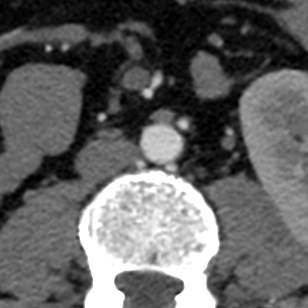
Axial CT angiography image of the abdomen.
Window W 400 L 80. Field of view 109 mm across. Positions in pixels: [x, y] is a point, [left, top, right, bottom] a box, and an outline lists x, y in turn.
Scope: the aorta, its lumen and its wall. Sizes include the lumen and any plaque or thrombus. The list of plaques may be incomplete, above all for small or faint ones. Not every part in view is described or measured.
FINDINGS
Abdominal aorta [146, 126, 181, 159]: no aneurysm, dissection or stenosis, about 13 mm across.
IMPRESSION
No aneurysm, dissection or stenosis here.